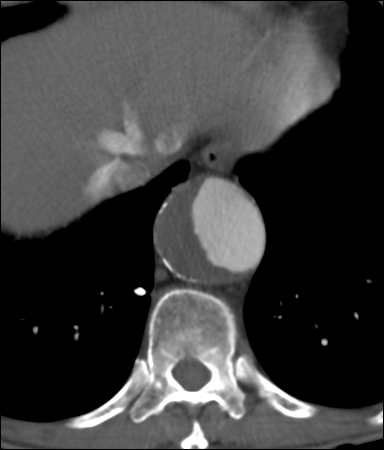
Transverse CT angiography image through the aorta.
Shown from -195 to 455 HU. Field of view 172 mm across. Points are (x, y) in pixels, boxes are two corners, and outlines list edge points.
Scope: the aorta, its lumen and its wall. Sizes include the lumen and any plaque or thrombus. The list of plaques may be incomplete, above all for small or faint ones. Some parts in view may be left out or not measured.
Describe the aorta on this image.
Aorta (156, 180)-(263, 285): aneurysmal dilatation, measuring 49 by 47 mm. Contrast-filled lumen: outline (206, 180) (221, 180) (231, 189) (232, 199) (239, 195) (248, 201) (255, 208) (263, 225) (263, 249) (260, 257) (244, 270) (231, 270) (214, 264) (195, 231) (194, 202), along the left wall. Non-calcified plaque or thrombus: (179, 243), on the right side.